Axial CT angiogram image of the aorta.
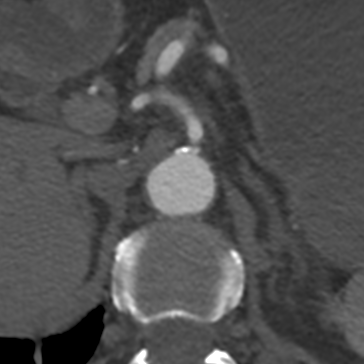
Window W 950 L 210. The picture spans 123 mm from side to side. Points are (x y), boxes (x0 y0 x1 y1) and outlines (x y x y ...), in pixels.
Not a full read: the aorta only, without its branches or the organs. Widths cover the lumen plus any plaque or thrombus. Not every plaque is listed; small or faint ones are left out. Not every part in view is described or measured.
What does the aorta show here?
Aorta outline (176 148 194 150 214 176 212 198 197 213 162 213 147 190 149 173): no aneurysm, dissection or stenosis, diameter about 22 mm. Wall calcification: (184 149), along the anterior wall.